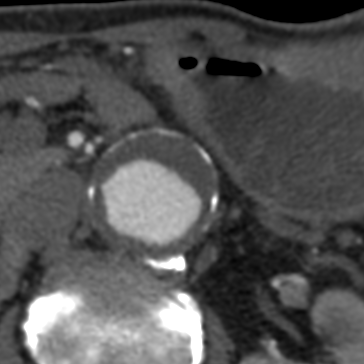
Transverse CT angiography image through the abdomen.
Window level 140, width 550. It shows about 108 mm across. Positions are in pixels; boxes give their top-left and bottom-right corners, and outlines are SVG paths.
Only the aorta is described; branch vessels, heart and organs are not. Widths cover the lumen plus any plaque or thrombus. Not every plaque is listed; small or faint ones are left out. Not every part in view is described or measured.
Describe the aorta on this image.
Abdominal aorta outline M147 133L177 135L211 167L216 197L204 227L207 244L199 252H138L116 241L99 220L92 188L101 161L122 140Z: aneurysm, about 37 mm across. Contrast-filled lumen: (x=148, y=202). Non-calcified plaque or thrombus: outline M178 137L213 176L211 215L176 250H132L97 215V170L115 169L100 186L107 224L147 244H168L196 220L201 199L154 161L119 167L112 150L122 140L129 143L120 152L132 153Z.